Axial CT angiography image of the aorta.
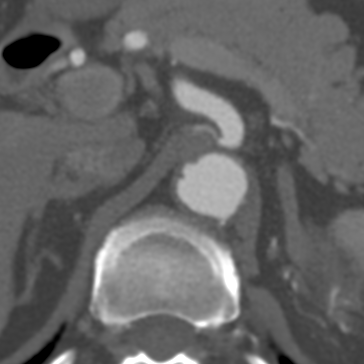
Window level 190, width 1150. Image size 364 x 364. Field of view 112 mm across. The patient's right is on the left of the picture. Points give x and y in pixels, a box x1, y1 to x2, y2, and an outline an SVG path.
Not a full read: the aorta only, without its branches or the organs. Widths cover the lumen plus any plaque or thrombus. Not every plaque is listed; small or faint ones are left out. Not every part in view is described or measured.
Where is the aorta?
Outline M206 153L233 157L246 173L244 199L226 219L202 215L178 197L182 168Z.
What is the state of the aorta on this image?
No aneurysm, dissection or stenosis.
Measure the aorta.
Measuring 22 by 20 mm.
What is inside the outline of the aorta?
Lumen: about 420 HU.